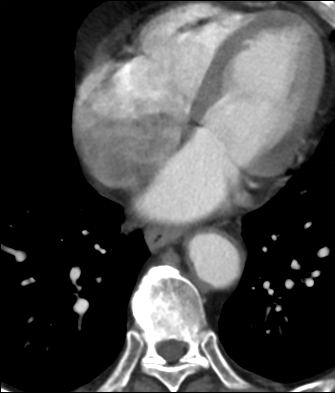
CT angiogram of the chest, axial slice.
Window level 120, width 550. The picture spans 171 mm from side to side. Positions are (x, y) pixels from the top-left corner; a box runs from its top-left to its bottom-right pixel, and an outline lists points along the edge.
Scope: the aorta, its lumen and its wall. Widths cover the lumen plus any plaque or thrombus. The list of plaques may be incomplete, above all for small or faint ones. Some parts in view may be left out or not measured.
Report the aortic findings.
[{"segment": "descending thoracic aorta", "location": "(190, 234)-(237, 286)", "finding": "not aneurysmal, dissected or narrowed", "size": "short axis about 22 mm (oblique cut)"}]